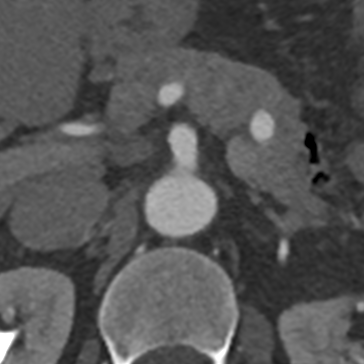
Transverse CT angiogram image through the abdomen.
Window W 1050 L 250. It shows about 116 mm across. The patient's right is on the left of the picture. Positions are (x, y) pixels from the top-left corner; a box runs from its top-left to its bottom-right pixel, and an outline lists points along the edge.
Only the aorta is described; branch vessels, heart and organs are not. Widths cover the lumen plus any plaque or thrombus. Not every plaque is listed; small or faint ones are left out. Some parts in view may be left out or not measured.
Aorta:
Abdominal aorta (147, 174)-(215, 236): no aneurysm, dissection or stenosis, measuring 23 by 20 mm. Patent lumen: about 400 HU.
Conclusion:
No aneurysm, dissection or stenosis here.